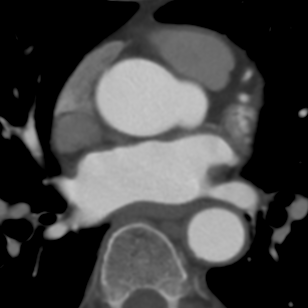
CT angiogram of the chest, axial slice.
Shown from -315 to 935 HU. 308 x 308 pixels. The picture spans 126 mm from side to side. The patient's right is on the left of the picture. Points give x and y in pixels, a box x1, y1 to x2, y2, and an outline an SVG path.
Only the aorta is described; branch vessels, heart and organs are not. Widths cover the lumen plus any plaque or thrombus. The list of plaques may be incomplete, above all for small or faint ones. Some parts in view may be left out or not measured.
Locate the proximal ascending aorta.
x1=96 y1=58 x2=206 y2=136.
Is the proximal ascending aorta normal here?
No dissection or stenosis seen; the true width is hard to judge on this cut.
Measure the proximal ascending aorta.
Short axis about 30 mm (oblique cut).
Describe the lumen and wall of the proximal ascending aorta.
Contrast-filled lumen: about 630 HU.
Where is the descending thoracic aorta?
x1=188 y1=208 x2=244 y2=261.
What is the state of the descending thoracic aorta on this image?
No aneurysm, dissection or stenosis.
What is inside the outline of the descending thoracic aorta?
Contrast-filled lumen: about 580 HU.
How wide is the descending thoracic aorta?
Diameter about 23 mm.